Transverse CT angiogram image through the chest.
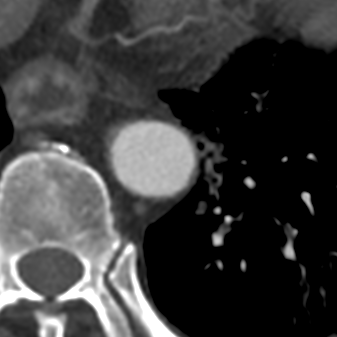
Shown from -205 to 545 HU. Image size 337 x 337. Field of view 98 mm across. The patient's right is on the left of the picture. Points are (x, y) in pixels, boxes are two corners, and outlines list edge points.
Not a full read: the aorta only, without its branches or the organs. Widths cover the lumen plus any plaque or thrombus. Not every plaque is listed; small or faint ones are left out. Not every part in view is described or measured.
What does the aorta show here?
Descending thoracic aorta (112, 121)-(194, 196): no aneurysm, dissection or stenosis, measuring 25 by 22 mm. Patent lumen: near 330 HU.